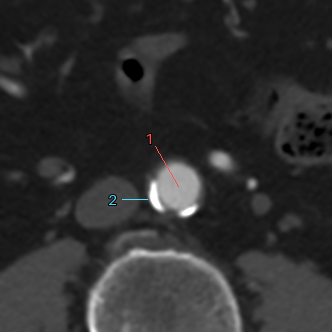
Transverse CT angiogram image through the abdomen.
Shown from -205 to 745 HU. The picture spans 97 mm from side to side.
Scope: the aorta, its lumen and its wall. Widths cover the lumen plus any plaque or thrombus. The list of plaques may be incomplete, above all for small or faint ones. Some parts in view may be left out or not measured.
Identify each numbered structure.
1. Patent lumen of the abdominal aorta.
2. Calcified plaque in the abdominal aorta.
No aneurysm, dissection or stenosis here. Atherosclerosis, with calcified plaque.